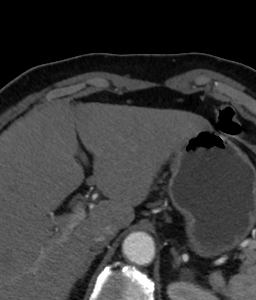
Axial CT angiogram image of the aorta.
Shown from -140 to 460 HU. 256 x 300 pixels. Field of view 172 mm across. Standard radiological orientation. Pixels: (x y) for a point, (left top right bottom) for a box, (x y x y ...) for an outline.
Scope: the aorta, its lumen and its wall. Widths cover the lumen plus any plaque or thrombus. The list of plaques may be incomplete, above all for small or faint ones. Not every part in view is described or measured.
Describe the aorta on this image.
Aorta (124 233 153 267): single lumen, without aneurysm or stenosis, 24 x 20 mm.